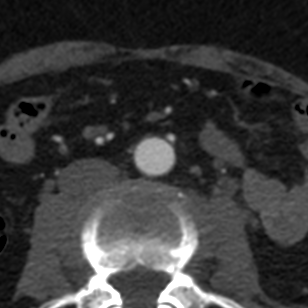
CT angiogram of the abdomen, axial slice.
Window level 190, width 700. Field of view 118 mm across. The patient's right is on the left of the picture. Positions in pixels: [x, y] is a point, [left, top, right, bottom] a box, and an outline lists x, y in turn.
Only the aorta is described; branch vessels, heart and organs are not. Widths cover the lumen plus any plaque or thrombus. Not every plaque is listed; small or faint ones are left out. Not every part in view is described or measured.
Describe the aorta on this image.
Abdominal aorta outline [152, 139, 164, 140, 174, 153, 172, 165, 164, 173, 147, 173, 136, 160, 138, 147]: normal, diameter about 14 mm.